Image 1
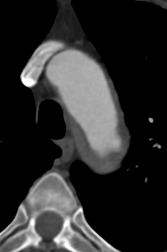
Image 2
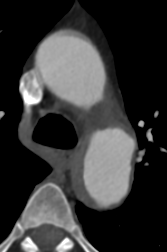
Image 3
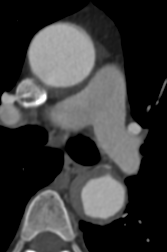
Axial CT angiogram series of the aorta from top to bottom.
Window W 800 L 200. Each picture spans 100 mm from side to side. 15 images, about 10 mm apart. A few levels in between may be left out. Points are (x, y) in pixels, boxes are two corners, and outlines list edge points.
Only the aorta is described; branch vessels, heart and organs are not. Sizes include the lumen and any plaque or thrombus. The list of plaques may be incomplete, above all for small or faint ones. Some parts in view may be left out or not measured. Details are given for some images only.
Image 1. Aortic arch outline (69, 49) (78, 49) (88, 54) (102, 68) (111, 82) (123, 117) (128, 135) (127, 149) (119, 165) (107, 173) (95, 171) (82, 159) (71, 130) (71, 115) (58, 91) (46, 77) (46, 68) (52, 58): non-enhancing wall thickening beside the lumen, cut lengthwise, about 32 mm wide. Lumen: (83, 89), taking 70% of the vessel's area. Wall thickening: (106, 163).
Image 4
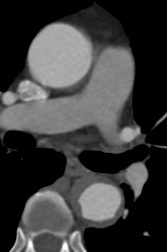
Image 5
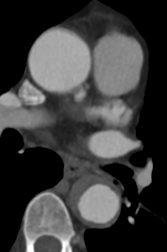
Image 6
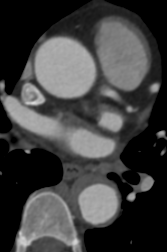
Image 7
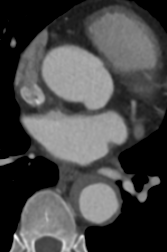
Image 7. Proximal ascending aorta (42, 46)-(112, 109): not aneurysmal, dissected or narrowed, short axis about 32 mm (oblique cut). Descending thoracic aorta (72, 174)-(120, 223): non-enhancing wall thickening beside the lumen, measuring 32 by 27 mm. Lumen: (98, 202), taking 65% of the vessel's area. Wall thickening: (85, 181), on the right anterior side.
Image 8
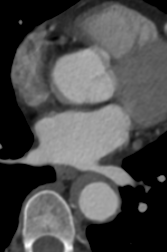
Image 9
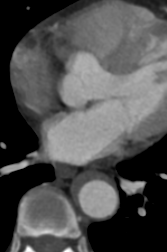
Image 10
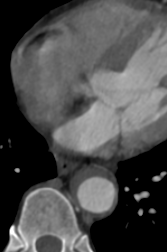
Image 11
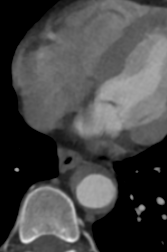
Image 11. Descending thoracic aorta (69, 165)-(115, 212): non-enhancing thickening of the wall, measuring 32 by 26 mm. Lumen: (95, 191), 60% of the cross-section. Wall thickening: (79, 174), along the right anterior wall; (98, 210), on the left posterior side.
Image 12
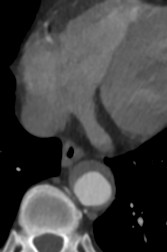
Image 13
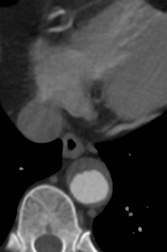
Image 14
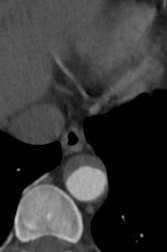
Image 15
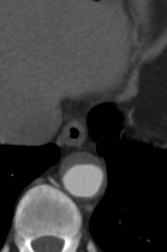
Image 12. Descending thoracic aorta (71, 160)-(113, 207): non-enhancing wall thickening beside the lumen, 31 x 25 mm. Lumen: (92, 189), on the posterior side, 60% of the cross-section. Wall thickening: (82, 167), along the anterior wall.
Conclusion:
Non-enhancing wall thickening of the aortic arch and descending thoracic aorta, seen from images 1 to 15. Borderline calibre of the ascending aorta, seen from images 3 to 5.